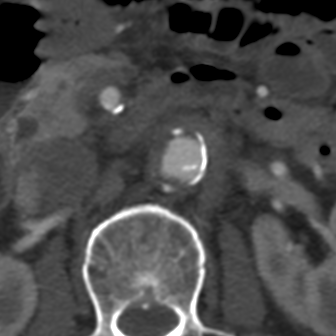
Axial CT angiogram image of the abdomen.
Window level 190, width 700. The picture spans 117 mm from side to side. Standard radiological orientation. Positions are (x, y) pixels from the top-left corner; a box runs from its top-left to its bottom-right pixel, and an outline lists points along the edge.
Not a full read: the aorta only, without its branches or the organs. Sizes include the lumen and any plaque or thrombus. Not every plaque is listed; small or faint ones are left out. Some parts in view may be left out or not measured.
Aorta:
Abdominal aorta outline (170, 125) (192, 125) (205, 138) (207, 162) (203, 174) (184, 193) (164, 193) (149, 178) (150, 137) (158, 129): non-enhancing wall thickening beside a narrowed lumen, 25 x 21 mm. Patent lumen: (182, 150), taking 30% of the vessel's area. Wall thickening: outline (187, 125) (194, 127) (195, 138) (176, 137) (169, 142) (161, 167) (166, 177) (161, 179) (163, 189) (160, 190) (149, 178) (150, 137) (162, 127) (179, 131), along the right anterior wall; outline (175, 177) (184, 179) (185, 184) (191, 185) (190, 189) (174, 193), on the posterior side. Wall calcification: (193, 166), on the left posterior side; (203, 164), on the left side.
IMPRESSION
Non-enhancing wall thickening of the abdominal aorta. Aortic wall calcification.